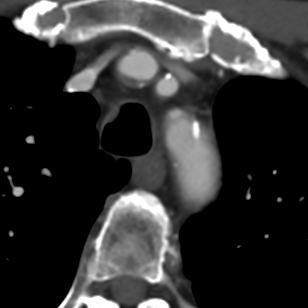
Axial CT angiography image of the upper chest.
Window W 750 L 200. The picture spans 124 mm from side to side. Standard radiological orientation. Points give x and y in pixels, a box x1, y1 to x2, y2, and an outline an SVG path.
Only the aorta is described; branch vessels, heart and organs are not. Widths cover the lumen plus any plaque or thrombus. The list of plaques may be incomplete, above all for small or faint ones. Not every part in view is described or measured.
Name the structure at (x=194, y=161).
Patent lumen of the aortic arch.
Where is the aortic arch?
Outline M174 113H181L188 120L198 123L210 150L213 180L210 192L205 197H192L186 191L181 169L176 164V155L167 145V130Z.
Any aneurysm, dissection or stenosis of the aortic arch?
Single lumen, without aneurysm or stenosis.
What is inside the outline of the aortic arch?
Patent lumen: about 290 HU. Wall calcification: (x=195, y=126).
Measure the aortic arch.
Cut off-center by this plane.